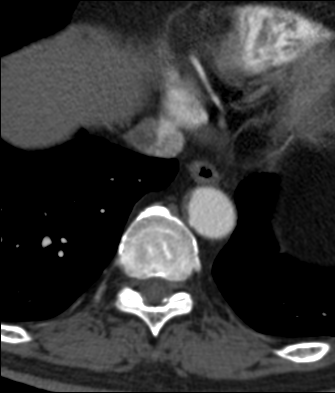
Transverse CT angiography image through the chest.
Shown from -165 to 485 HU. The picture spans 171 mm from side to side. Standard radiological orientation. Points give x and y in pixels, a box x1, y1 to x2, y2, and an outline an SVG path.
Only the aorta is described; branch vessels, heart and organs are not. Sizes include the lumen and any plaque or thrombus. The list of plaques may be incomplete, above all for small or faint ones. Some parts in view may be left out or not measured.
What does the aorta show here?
Descending aorta: x1=185 y1=189 x2=232 y2=236
- finding: single lumen, without aneurysm or stenosis
- size: about 22 mm wide, cut at a slant
- contrast-filled lumen: about 290 HU
- non-calcified wall material: (x=187, y=203), on the right anterior side, near 100 HU